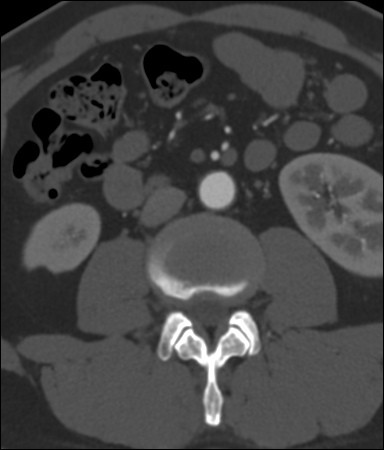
Axial CT angiogram image of the abdomen.
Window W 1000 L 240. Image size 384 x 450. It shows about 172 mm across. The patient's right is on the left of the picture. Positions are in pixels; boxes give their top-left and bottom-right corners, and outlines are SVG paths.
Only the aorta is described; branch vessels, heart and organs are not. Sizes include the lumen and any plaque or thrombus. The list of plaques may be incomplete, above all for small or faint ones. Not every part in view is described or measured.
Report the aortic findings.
Abdominal aorta: x1=200 y1=173 x2=233 y2=207
- finding: no aneurysm, dissection or stenosis
- size: 17 x 15 mm